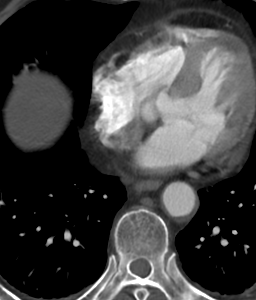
CT angiogram of the chest, axial slice.
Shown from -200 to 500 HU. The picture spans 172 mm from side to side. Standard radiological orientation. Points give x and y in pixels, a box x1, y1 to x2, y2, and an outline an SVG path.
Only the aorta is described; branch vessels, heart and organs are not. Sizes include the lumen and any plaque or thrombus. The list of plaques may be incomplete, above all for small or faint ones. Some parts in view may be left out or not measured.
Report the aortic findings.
[{"segment": "descending thoracic aorta", "location": "x1=164 y1=184 x2=196 y2=217", "finding": "single lumen, without aneurysm or stenosis", "size": "24 x 22 mm"}]